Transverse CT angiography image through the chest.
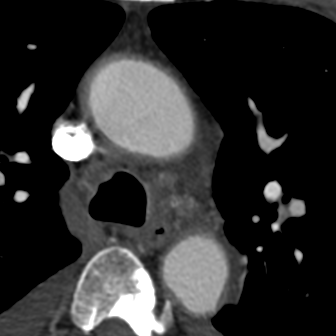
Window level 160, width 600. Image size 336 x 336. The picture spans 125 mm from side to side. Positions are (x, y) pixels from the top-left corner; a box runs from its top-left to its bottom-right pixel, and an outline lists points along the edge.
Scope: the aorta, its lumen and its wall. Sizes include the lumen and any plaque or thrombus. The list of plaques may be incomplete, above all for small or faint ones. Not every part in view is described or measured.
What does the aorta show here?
[{"segment": "ascending aorta", "location": "(89, 61)-(191, 156)", "finding": "not aneurysmal, dissected or narrowed", "size": "short axis about 31 mm (oblique cut)", "lumen": "near 250 HU"},
{"segment": "descending thoracic aorta", "location": "(163, 238)-(225, 310)", "finding": "no aneurysm, dissection or stenosis", "size": "27 x 22 mm"}]